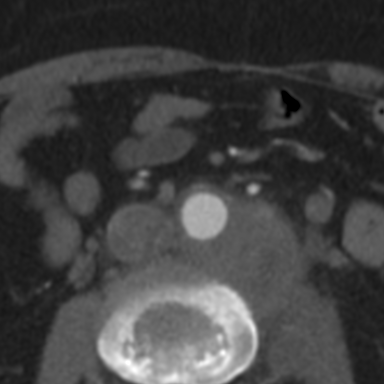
Transverse CT angiogram image through the abdomen.
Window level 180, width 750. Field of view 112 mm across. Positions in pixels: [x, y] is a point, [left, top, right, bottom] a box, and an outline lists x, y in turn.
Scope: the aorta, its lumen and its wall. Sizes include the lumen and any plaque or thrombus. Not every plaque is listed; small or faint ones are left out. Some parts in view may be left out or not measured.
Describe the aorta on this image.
Abdominal aorta outline [196, 193, 217, 196, 226, 207, 224, 226, 210, 238, 191, 236, 181, 221, 184, 203]: unremarkable, 14 x 13 mm.